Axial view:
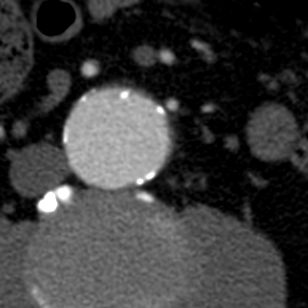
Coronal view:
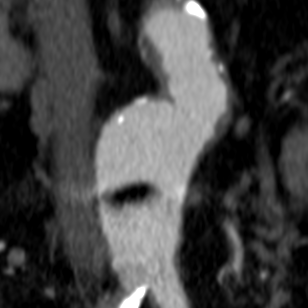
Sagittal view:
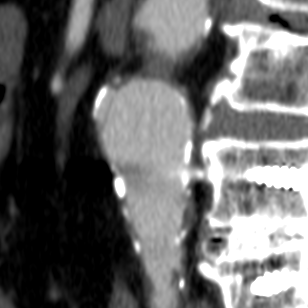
CT angiography close-ups of the aorta: axial, coronal and sagittal.
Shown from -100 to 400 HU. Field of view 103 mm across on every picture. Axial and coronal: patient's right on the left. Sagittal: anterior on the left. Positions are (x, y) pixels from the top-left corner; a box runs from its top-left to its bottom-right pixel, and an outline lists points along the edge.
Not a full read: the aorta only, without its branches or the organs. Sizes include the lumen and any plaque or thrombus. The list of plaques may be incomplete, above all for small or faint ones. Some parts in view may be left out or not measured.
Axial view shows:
Abdominal aorta (64, 88)-(169, 188): aneurysm, diameter about 35 mm. Contrast-filled lumen: near 230 HU. Calcified plaque: (124, 94), on the anterior side; (150, 175), along the left posterior wall; (160, 110), on the left anterior side.
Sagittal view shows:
Abdominal aorta (132, 0)-(222, 40): not aneurysmal, dissected or narrowed, only partly in this plane. Non-calcified wall material: (212, 4). Calcified plaque: (208, 23).
Abdominal aorta (92, 71)-(194, 245): aneurysm, up to about 31 mm wide on this picture. Contrast-filled lumen: (144, 128). Non-calcified wall material: (166, 76). Calcified plaque: (102, 93); (119, 187); (187, 153).
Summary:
Aneurysm of the abdominal aorta. Calcified plaque and non-calcified plaque or thrombus.